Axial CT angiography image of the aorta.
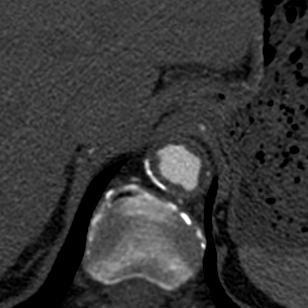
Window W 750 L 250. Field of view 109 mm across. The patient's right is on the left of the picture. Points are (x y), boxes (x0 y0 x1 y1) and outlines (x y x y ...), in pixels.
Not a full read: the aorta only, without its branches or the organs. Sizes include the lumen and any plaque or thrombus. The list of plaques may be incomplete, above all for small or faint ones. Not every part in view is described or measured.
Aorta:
Aorta (146 146 202 196): non-enhancing thickening of the wall, measuring 21 by 17 mm. Contrast-filled lumen: outline (169 146 181 146 199 162 194 187 186 188 162 175 160 150 168 151), on the left anterior side, taking 55% of the vessel's area, about 360 HU. Wall thickening: (155 157), on the right anterior side; outline (159 175 181 184 185 194 175 193 160 183), on the posterior side. Calcified plaque: (159 185), on the right posterior side.
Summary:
Non-enhancing wall thickening of the aorta. Aortic wall calcification.